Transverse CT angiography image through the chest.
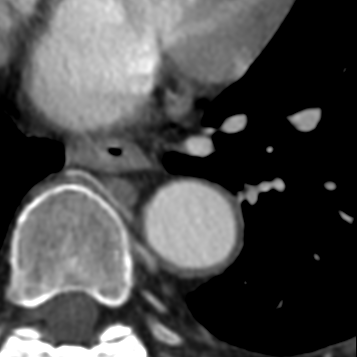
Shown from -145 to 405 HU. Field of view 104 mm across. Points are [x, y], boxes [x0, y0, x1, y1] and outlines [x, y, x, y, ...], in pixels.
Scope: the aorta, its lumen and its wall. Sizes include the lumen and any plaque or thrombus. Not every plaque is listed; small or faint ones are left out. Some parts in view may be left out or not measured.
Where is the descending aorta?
[146, 182, 235, 266].
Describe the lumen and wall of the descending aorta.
Contrast-filled lumen: near 250 HU.
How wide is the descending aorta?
27 x 24 mm.
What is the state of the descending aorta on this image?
No aneurysm, dissection or stenosis.